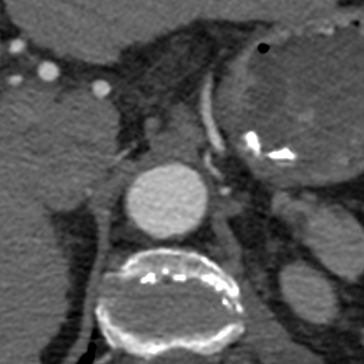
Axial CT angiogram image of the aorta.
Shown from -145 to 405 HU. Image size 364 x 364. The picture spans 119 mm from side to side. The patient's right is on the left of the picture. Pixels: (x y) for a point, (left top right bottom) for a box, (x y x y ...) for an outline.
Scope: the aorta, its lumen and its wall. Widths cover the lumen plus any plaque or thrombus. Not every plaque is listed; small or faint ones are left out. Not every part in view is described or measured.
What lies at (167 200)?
Contrast-filled lumen of the aorta.
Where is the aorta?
(127 164 206 237).
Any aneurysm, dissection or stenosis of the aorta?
No aneurysm, dissection or stenosis.
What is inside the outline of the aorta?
Contrast-filled lumen: about 240 HU.
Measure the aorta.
About 25 mm across.